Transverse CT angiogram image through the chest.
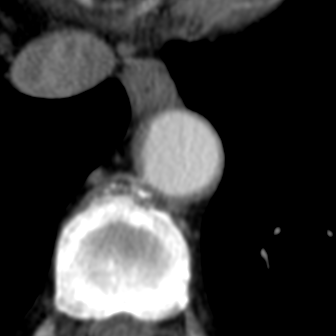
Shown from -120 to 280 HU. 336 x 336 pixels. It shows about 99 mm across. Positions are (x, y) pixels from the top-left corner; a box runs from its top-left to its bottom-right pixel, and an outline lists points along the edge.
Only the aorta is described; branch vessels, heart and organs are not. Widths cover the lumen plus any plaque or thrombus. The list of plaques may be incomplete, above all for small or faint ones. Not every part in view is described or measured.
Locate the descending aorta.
Outline (161, 112) (196, 114) (219, 141) (222, 171) (215, 185) (201, 197) (164, 197) (136, 169) (136, 132) (148, 118).
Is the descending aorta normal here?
Single lumen, without aneurysm or stenosis.
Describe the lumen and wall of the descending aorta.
Lumen: (180, 155). Non-calcified plaque or thrombus: outline (147, 119) (152, 122) (142, 151) (144, 172) (140, 173) (134, 163) (134, 139), on the right side, near 40 HU.
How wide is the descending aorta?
About 26 mm across.